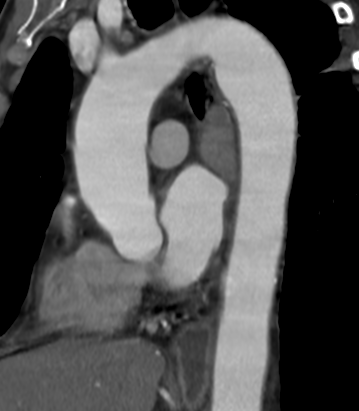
Oblique sagittal (candy-cane) CT angiography reformat of the thoracic aorta.
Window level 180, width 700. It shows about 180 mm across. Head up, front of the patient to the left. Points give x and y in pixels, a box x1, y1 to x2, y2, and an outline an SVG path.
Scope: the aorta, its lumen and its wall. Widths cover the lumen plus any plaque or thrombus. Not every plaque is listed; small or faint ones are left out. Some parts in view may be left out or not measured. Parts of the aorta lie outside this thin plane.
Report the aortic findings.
Aorta from the ascending part to the descending thoracic part outline M207 16L236 19L264 36L282 59L294 99V150L260 410H211L222 274L234 242L241 161L238 123L213 61L193 58L151 107L145 155L154 205H85L76 179L75 121L99 61Z: wider than usual in the descending part.